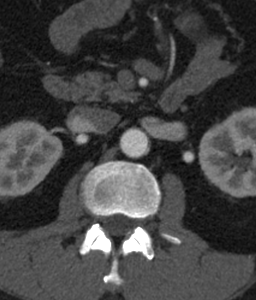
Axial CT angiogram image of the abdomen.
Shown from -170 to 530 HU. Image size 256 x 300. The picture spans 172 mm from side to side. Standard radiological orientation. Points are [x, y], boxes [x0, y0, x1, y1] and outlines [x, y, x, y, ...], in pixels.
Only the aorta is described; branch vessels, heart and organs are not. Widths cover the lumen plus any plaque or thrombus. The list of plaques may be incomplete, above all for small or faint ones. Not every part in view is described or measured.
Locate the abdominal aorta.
[121, 127, 151, 156].
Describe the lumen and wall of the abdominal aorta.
Patent lumen: [136, 140]. Non-calcified plaque or thrombus: [149, 145], on the left side, near 50 HU.
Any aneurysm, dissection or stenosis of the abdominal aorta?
Not aneurysmal, dissected or narrowed.
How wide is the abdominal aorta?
21 x 20 mm.